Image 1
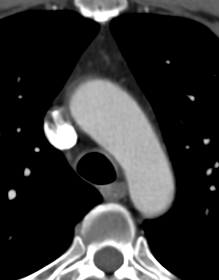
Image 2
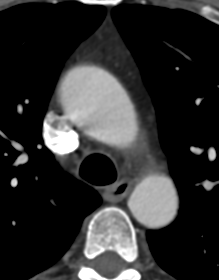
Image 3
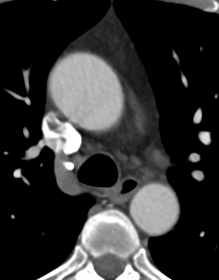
CT angiography of the aorta, axial stack going downward.
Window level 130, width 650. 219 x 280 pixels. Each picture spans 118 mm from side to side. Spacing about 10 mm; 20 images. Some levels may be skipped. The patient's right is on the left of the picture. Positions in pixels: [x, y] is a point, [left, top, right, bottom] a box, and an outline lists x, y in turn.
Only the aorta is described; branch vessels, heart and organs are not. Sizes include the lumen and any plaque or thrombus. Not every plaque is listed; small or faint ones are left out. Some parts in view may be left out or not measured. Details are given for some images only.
Image 1. Aortic arch outline [96, 80, 108, 82, 124, 92, 141, 111, 156, 138, 172, 179, 171, 196, 160, 210, 146, 213, 137, 207, 129, 191, 126, 171, 120, 162, 81, 127, 71, 112, 71, 100, 76, 91, 82, 85]: not aneurysmal, dissected or narrowed, cut lengthwise, about 29 mm wide.
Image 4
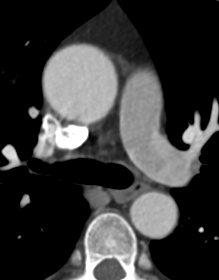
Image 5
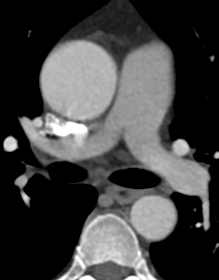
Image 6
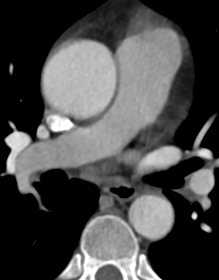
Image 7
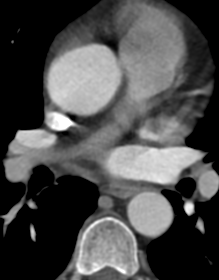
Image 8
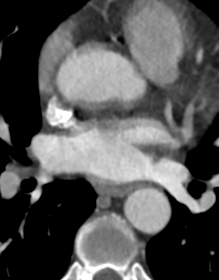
Image 8. Proximal ascending aorta [97, 75]: no dissection or stenosis seen. Descending thoracic aorta [126, 189, 168, 231]: no aneurysm, dissection or stenosis, diameter about 24 mm.
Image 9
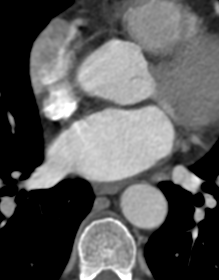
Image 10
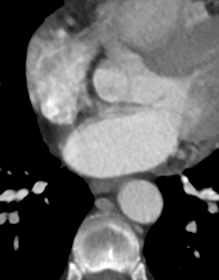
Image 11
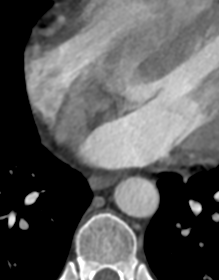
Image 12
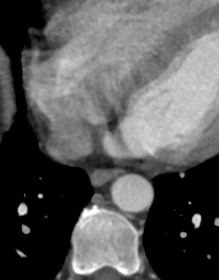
Image 12. Descending thoracic aorta [112, 175, 151, 210]: single lumen, without aneurysm or stenosis, about 21 mm across.
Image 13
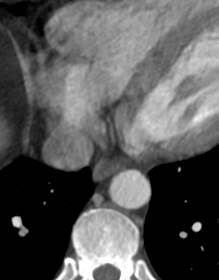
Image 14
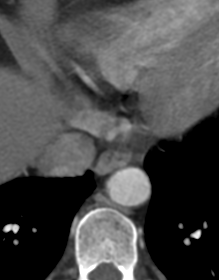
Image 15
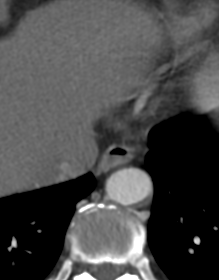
Image 14. Descending thoracic aorta [108, 168, 148, 204]: not aneurysmal, dissected or narrowed, 22 x 20 mm.
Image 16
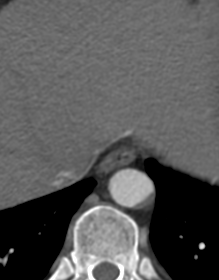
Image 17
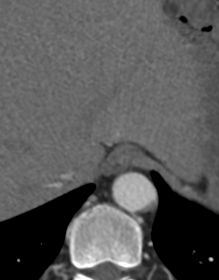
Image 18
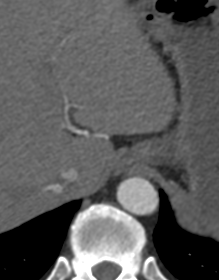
Image 16. Descending thoracic aorta [111, 170, 153, 208]: single lumen, without aneurysm or stenosis, about 20 mm wide, cut at a slant. Non-calcified plaque or thrombus: [146, 202], on the left posterior side.
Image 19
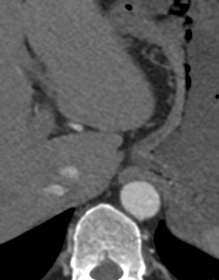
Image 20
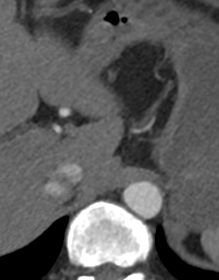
Image 20. Aorta [125, 183, 161, 216]: not aneurysmal, dissected or narrowed, measuring 21 by 17 mm.
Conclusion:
Mild dilatation of the ascending aorta, seen from images 4 to 6. No dissection or stenosis on these images. Atherosclerosis, with non-calcified plaque or thrombus.